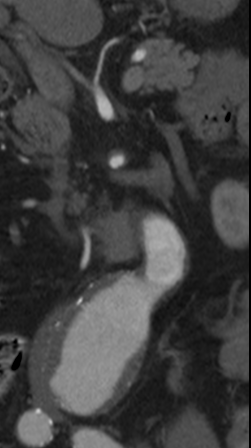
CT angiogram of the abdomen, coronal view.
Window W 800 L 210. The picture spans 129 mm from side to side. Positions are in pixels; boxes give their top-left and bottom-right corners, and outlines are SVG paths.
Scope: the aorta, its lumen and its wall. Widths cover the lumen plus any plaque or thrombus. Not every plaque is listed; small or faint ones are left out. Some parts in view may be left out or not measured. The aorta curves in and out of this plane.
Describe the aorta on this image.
Abdominal aorta x1=137 y1=210 x2=188 y2=279: no aneurysm, dissection or stenosis, greatest width here about 21 mm. Lumen: outline M151 215L167 219L173 224L182 239L185 253L180 277L172 274L169 269L157 262L147 261L143 239V220Z. Non-calcified wall material: (x=145, y=216), about 60 HU.
Abdominal aorta outline M142 263H157L182 279L157 302L161 305L153 307L152 327L135 378L105 413L78 415L58 408L45 380V355L58 332L55 324L90 285L115 270L133 273Z: aneurysmal dilatation, only partly in this plane. Lumen: (x=103, y=339), about 250 HU. Non-calcified wall material: outline M78 305L81 308L67 328L63 339L60 361L47 382L45 380L47 373L45 356L48 354L53 336L58 332L57 329L66 312Z; outline M115 270L121 272L126 270L127 272L110 286L99 289L89 301L81 302L83 298L80 296L81 292Z; outline M141 345L144 346V349L139 358V368L132 376L130 385L126 387L123 395L117 399L110 410L105 413H95L94 411L112 396L114 387L122 376L126 364Z. Calcified plaque: (x=80, y=300).